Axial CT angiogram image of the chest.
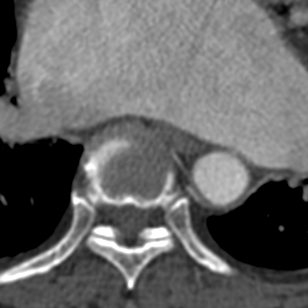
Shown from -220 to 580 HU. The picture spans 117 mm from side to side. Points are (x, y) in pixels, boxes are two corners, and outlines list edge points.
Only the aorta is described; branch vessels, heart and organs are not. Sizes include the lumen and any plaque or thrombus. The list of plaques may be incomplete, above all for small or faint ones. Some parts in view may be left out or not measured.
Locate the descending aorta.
(194, 152)-(247, 204).
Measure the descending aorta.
21 x 19 mm.
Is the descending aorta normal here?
Not aneurysmal, dissected or narrowed.
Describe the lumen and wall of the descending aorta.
Contrast-filled lumen: about 340 HU.